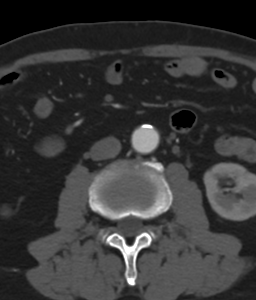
CT angiogram of the abdomen, axial slice.
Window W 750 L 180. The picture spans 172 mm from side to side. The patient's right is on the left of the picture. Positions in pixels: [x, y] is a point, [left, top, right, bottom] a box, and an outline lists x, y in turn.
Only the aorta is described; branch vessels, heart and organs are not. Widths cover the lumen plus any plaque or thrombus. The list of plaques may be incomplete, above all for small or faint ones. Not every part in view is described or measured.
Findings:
Abdominal aorta [133, 124, 157, 151]: no aneurysm, dissection or stenosis, diameter about 18 mm. Lumen: near 310 HU. Calcified plaque: [148, 126], along the anterior wall.
Impression:
No aneurysm, dissection or stenosis here. Atherosclerosis, with calcified plaque.